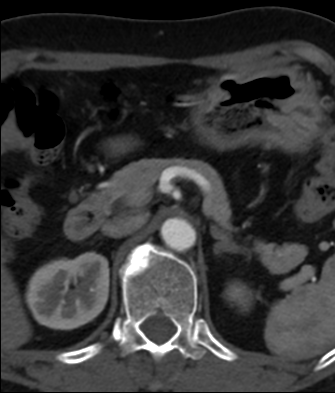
CT angiography of the abdomen, axial slice.
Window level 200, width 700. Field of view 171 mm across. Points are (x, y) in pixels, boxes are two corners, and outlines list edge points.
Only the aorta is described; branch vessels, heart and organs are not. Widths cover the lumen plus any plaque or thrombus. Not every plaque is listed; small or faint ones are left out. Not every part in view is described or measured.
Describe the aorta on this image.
Abdominal aorta (162, 219)-(194, 248): single lumen, without aneurysm or stenosis, measuring 18 by 14 mm. Patent lumen: about 350 HU.